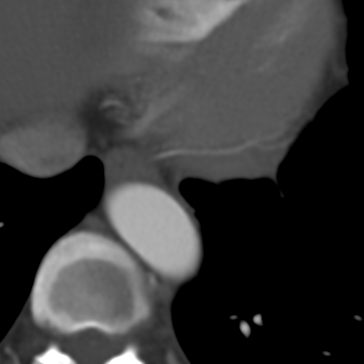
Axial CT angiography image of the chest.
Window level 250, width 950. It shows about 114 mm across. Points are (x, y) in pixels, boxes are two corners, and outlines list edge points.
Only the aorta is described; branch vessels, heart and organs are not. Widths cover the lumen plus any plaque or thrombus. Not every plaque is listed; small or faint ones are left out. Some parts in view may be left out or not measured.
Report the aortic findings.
Descending aorta (108, 183)-(197, 276): not aneurysmal, dissected or narrowed, cut lengthwise, about 20 mm wide. Lumen: near 420 HU.